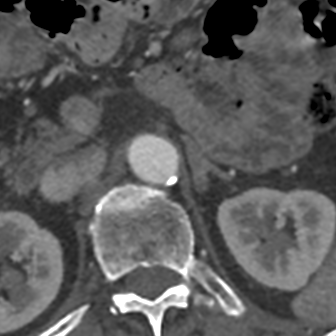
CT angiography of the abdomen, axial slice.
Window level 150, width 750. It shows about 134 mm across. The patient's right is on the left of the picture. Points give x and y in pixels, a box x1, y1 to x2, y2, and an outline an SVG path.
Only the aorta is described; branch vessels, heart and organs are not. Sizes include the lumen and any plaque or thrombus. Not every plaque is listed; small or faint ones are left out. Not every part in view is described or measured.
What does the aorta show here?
Abdominal aorta x1=128 y1=135 x2=178 y2=182: not aneurysmal, dissected or narrowed, measuring 22 by 18 mm. Contrast-filled lumen: near 300 HU. Wall calcification: (x=172, y=180), along the left posterior wall.